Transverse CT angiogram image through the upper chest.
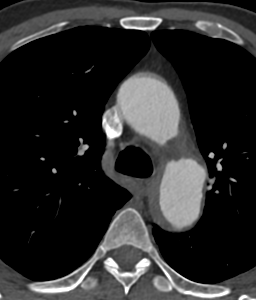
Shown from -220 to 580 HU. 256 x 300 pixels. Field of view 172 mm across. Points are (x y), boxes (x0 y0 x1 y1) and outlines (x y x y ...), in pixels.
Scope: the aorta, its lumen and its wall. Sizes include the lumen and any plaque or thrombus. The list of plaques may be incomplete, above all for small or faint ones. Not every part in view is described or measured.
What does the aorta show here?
[{"segment": "aortic arch", "location": "outline (138 74 150 75 163 82 170 89 176 100 179 114 196 146 205 169 201 210 194 222 186 230 174 231 163 226 153 217 149 201 149 190 156 178 158 160 148 143 117 109 117 95 121 85 129 78)", "finding": "non-enhancing thickening of the wall", "size": "cut lengthwise, about 35 mm wide", "contrast-filled lumen": "outline (138 74 149 75 163 82 170 89 176 100 179 111 177 133 167 139 163 144 139 133 117 109 117 95 121 85 129 78); outline (182 158 194 160 204 169 205 177 201 188 202 195 197 217 190 224 178 228 164 216 159 202 160 185 167 163 172 160 178 161), 75% of the cross-section", "wall thickening": "outline (180 118 203 164 182 157 165 165 159 185 160 210 174 227 189 227 174 231 152 215 149 190 156 178 158 160 141 136 163 145 177 135), about 30 HU"}]